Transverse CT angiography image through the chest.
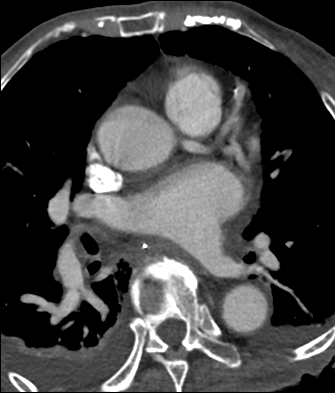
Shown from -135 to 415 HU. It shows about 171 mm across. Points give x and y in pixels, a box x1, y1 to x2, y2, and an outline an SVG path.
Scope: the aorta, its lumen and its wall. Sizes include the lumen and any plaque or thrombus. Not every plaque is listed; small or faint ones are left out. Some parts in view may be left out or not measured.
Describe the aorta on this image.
Descending aorta outline M240 287L256 290L265 301L264 318L252 329L237 330L229 325L224 317L225 299L233 290Z: single lumen, without aneurysm or stenosis, measuring 23 by 22 mm. Patent lumen: near 210 HU.